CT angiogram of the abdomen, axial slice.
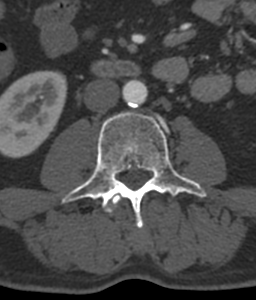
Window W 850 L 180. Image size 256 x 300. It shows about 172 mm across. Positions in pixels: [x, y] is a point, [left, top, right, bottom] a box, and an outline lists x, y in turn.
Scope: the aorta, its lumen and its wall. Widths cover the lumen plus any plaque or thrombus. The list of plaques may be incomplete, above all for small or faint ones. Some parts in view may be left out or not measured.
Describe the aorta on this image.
Abdominal aorta [123, 81, 146, 107]: not aneurysmal, dissected or narrowed, 18 x 16 mm. Patent lumen: about 340 HU. Wall calcification: [134, 105], on the posterior side.